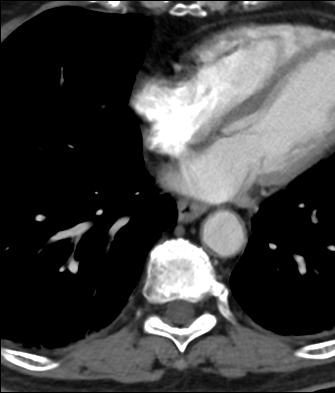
Axial CT angiogram image of the chest.
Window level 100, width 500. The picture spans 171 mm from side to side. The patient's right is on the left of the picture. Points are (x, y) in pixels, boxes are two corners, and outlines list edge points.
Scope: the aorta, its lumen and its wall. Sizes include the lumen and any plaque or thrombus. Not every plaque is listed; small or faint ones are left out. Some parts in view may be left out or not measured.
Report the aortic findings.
Descending thoracic aorta (199, 211)-(249, 258): not aneurysmal, dissected or narrowed, 28 x 24 mm. Contrast-filled lumen: outline (219, 212) (231, 214) (236, 219) (243, 235) (239, 241) (240, 244) (230, 253) (221, 254) (204, 240) (204, 226). Non-calcified wall material: (244, 247), nearly circumferential, about 40 HU.